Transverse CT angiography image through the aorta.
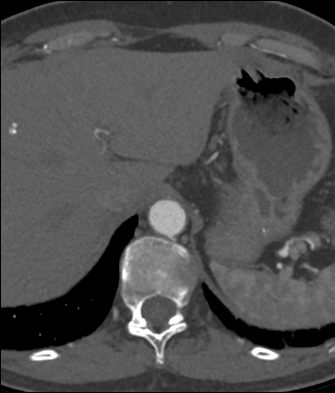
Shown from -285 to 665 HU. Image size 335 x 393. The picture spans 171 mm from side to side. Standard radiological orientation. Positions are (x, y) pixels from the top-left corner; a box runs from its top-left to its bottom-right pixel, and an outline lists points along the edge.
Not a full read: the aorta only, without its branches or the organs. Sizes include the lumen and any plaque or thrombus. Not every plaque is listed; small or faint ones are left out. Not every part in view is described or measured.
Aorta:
Aorta outline (158, 202) (176, 203) (184, 214) (184, 223) (177, 232) (161, 232) (152, 224) (151, 209): single lumen, without aneurysm or stenosis, about 17 mm across. Lumen: about 370 HU.
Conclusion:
No aneurysm, dissection or stenosis here.